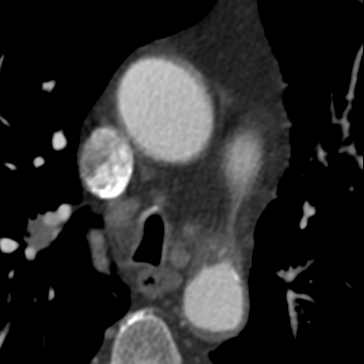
Transverse CT angiography image through the chest.
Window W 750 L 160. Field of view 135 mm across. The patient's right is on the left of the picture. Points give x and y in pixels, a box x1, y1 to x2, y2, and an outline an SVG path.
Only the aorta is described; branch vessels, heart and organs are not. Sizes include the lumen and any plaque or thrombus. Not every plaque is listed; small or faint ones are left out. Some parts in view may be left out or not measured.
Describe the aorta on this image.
Ascending aorta: x1=119 y1=59 x2=210 y2=159
- finding: single lumen, without aneurysm or stenosis
- size: about 31 mm wide, cut at a slant
Descending thoracic aorta: x1=185 y1=263 x2=240 y2=336
- finding: single lumen, without aneurysm or stenosis
- size: about 21 mm wide, cut at a slant
- contrast-filled lumen: about 300 HU
- non-calcified plaque or thrombus: outline M196 326L226 330L227 333L203 336L195 329Z, on the posterior side, about 60 HU